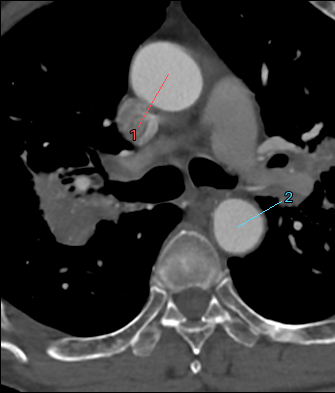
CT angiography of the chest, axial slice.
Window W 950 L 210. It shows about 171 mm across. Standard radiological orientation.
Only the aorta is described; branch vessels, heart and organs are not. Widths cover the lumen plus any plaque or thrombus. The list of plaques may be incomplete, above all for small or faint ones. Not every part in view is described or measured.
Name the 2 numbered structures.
1. Lumen of the ascending aorta.
2. Lumen of the descending aorta.
Borderline calibre of the ascending aorta.